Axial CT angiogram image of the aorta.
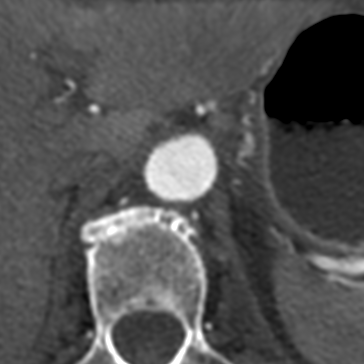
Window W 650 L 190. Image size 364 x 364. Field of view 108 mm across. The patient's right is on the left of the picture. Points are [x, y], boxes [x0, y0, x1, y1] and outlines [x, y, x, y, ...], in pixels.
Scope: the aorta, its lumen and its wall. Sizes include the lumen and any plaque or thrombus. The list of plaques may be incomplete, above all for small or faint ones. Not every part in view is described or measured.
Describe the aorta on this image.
[{"segment": "aorta", "location": "outline [187, 137, 199, 137, 208, 146, 215, 160, 215, 174, 210, 185, 198, 195, 162, 197, 146, 179, 150, 156, 158, 148]", "finding": "no aneurysm, dissection or stenosis", "size": "21 x 18 mm"}]